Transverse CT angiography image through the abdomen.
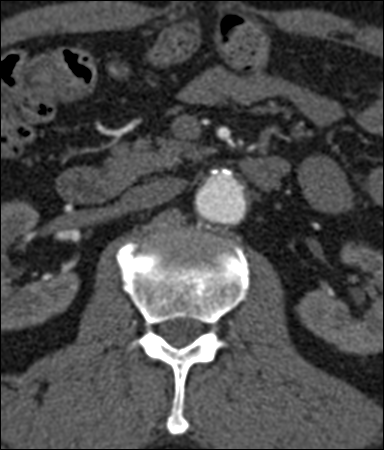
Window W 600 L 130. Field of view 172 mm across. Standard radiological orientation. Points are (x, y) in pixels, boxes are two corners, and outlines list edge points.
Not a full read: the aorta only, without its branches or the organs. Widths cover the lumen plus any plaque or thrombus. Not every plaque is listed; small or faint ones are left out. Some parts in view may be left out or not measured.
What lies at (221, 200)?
Lumen of the abdominal aorta.
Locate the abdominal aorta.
(195, 168)-(249, 228).
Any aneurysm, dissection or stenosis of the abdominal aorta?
Single lumen, without aneurysm or stenosis.
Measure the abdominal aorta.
Diameter about 25 mm.
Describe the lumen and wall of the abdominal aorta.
Lumen: outline (211, 172) (231, 176) (239, 186) (242, 186) (243, 212) (236, 222) (219, 222) (200, 214) (197, 196) (209, 180), about 270 HU. Non-calcified wall material: outline (203, 218) (227, 224) (227, 227) (212, 227) (206, 224), on the posterior side; (246, 196), on the left side. Wall calcification: (225, 171), on the anterior side.